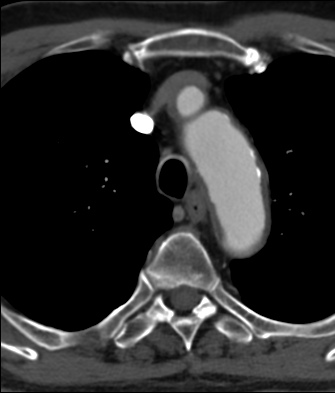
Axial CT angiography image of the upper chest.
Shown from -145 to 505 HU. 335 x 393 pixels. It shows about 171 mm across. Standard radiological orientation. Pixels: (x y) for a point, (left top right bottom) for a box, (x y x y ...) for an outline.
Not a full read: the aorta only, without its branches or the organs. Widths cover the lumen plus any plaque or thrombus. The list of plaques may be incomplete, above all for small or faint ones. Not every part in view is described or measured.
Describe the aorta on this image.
Aortic arch outline (195 97 201 97 207 105 218 106 228 111 241 124 268 173 269 233 260 248 243 257 231 256 221 244 197 170 179 143 178 129 183 120 181 106): no aneurysm, dissection or stenosis, seen along its length, about 34 mm in width. Contrast-filled lumen: (224 163), near 280 HU. Non-calcified wall material: (181 134); (236 124); (265 199). Calcified plaque: (251 153); (258 172).